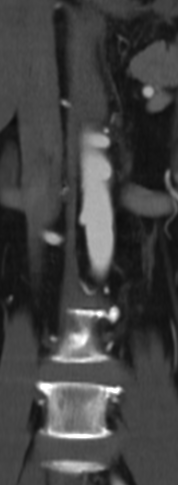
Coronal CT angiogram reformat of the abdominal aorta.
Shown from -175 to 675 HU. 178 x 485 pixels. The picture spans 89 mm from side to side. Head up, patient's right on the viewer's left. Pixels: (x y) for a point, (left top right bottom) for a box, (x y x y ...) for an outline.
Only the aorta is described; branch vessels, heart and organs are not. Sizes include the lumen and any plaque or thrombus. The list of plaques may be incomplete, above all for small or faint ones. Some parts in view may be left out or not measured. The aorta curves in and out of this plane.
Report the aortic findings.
[{"segment": "abdominal aorta", "location": "(82 139 112 273)", "finding": "single lumen, without aneurysm or stenosis", "size": "cut off-center by this plane"}]